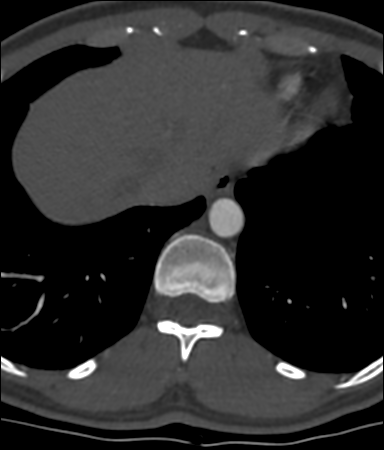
CT angiography of the aorta, axial slice.
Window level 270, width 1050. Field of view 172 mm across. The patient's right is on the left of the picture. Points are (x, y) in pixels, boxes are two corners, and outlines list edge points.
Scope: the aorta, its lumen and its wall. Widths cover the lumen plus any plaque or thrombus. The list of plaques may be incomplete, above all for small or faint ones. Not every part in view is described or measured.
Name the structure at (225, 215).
Lumen of the aorta.
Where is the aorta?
(212, 201)-(240, 234).
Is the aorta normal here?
Unremarkable.
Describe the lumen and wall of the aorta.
Lumen: about 400 HU.
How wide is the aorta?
16 x 13 mm.